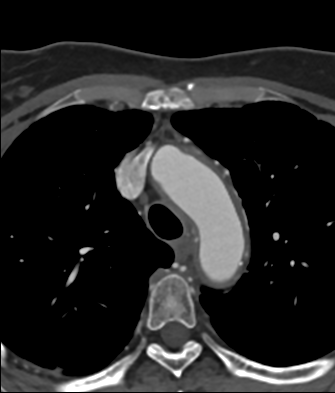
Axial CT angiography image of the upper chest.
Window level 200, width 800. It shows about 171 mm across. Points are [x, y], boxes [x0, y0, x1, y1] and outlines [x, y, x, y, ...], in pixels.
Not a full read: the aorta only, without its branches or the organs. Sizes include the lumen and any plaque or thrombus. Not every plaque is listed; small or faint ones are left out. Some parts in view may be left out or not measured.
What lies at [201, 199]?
Patent lumen of the aortic arch.
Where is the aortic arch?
Outline [166, 143, 186, 144, 205, 155, 230, 188, 241, 209, 247, 231, 247, 257, 239, 278, 227, 286, 210, 287, 202, 282, 197, 272, 197, 257, 193, 239, 176, 208, 152, 181, 153, 158, 159, 148].
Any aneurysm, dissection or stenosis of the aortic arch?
Single lumen, without aneurysm or stenosis.
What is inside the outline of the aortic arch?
Patent lumen: outline [166, 145, 175, 147, 184, 155, 192, 156, 210, 169, 222, 182, 230, 198, 240, 223, 243, 250, 239, 264, 228, 278, 221, 280, 211, 278, 203, 269, 199, 256, 200, 233, 197, 223, 174, 201, 152, 174, 153, 158, 157, 151], near 330 HU. Non-calcified plaque or thrombus: outline [175, 143, 186, 144, 198, 149, 211, 161, 220, 175, 218, 176, 192, 155, 184, 154, 174, 146]; outline [153, 179, 160, 183, 173, 202, 195, 222, 199, 233, 198, 257, 195, 256, 193, 238, 181, 216, 173, 204, 156, 188]; outline [198, 262, 211, 279, 220, 282, 228, 279, 238, 265, 243, 268, 235, 282, 223, 287, 210, 287, 205, 285, 199, 277].
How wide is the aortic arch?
Seen along its length, about 29 mm in width.